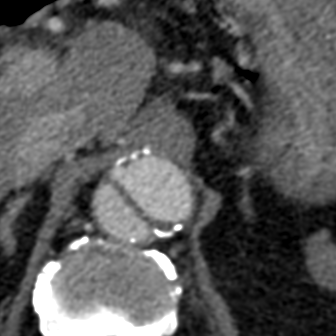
CT angiography of the aorta, axial slice.
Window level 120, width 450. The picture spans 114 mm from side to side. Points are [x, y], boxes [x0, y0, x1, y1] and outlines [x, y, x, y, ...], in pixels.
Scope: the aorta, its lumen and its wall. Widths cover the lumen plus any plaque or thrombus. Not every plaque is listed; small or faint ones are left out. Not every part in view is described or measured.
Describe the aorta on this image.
Aorta [95, 145, 191, 241]: dissected, with a true and a false lumen, diameter about 32 mm. True lumen: outline [103, 184, 111, 184, 123, 197, 123, 203, 131, 206, 135, 215, 147, 223, 149, 235, 143, 241, 137, 241, 131, 235, 126, 241, 117, 239, 98, 222, 95, 194], on the right posterior side. False lumen: [158, 187], on the left anterior side, about 200 HU. Calcified plaque: [132, 240], along the posterior wall; [146, 151], along the anterior wall; [178, 227], on the left posterior side.